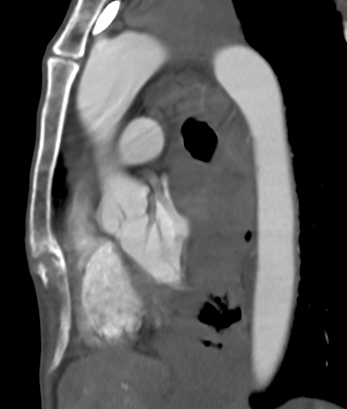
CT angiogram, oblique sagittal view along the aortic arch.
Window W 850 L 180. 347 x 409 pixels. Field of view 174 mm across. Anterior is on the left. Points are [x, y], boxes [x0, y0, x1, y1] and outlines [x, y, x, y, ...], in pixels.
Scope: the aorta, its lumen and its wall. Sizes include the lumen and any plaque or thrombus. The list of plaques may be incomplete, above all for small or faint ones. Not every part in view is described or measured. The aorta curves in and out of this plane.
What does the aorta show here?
Aorta from the ascending part to the arch outline [123, 32, 149, 35, 166, 50, 165, 58, 118, 120, 107, 148, 104, 145, 104, 171, 111, 165, 116, 173, 144, 184, 149, 190, 147, 206, 144, 211, 98, 211, 104, 190, 104, 147, 101, 142, 99, 150, 99, 142, 81, 118, 78, 89, 92, 50, 101, 39]: single lumen, without aneurysm or stenosis, greatest width here about 30 mm.
Descending thoracic aorta outline [235, 45, 251, 49, 266, 62, 276, 82, 284, 139, 291, 149, 289, 163, 301, 230, 296, 237, 300, 265, 296, 306, 274, 370, 263, 383, 253, 360, 258, 270, 254, 137, 241, 107, 218, 81, 213, 62, 218, 52]: not aneurysmal, dissected or narrowed, up to about 24 mm wide on this picture. Non-calcified wall material: [296, 225]; [296, 257]; [296, 277].